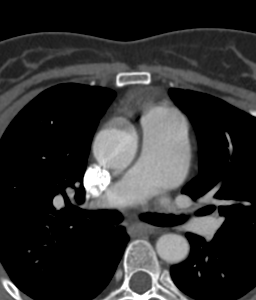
Transverse CT angiography image through the chest.
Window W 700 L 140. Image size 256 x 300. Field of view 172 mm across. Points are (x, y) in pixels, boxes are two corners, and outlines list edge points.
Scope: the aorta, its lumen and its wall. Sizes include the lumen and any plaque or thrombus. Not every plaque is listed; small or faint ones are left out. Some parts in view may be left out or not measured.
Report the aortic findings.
Ascending aorta: (93, 128)-(136, 171)
- finding: single lumen, without aneurysm or stenosis
- size: measuring 32 by 28 mm
Descending aorta: (157, 235)-(187, 261)
- finding: unremarkable
- size: 21 x 18 mm